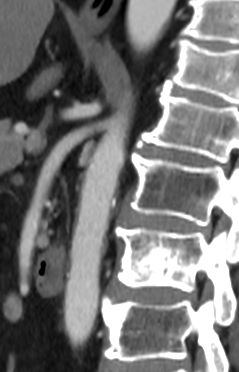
CT angiography of the abdomen, sagittal view.
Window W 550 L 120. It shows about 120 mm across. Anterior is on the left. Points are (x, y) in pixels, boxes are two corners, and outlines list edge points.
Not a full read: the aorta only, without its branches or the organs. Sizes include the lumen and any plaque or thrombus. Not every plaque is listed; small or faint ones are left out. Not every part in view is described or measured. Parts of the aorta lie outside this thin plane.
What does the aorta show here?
Descending aorta: (128, 0)-(175, 47)
- finding: single lumen, without aneurysm or stenosis
- size: only partly in this plane
Abdominal aorta: outline (117, 113) (127, 118) (122, 140) (123, 162) (111, 196) (115, 200) (114, 207) (108, 212) (99, 249) (95, 317) (84, 339) (72, 342) (65, 324) (65, 301) (81, 191) (91, 158) (107, 132) (103, 129) (106, 121) (115, 118)
- finding: no aneurysm, dissection or stenosis
- size: cut off-center by this plane